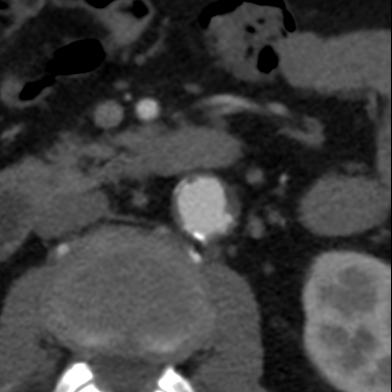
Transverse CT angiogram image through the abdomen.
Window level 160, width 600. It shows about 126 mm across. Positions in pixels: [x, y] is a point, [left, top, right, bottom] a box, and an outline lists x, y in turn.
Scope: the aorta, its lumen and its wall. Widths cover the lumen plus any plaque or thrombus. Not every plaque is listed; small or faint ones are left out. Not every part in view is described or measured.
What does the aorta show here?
Abdominal aorta: outline [202, 173, 224, 177, 237, 190, 241, 203, 237, 223, 224, 236, 210, 241, 190, 236, 177, 223, 173, 211, 173, 192, 186, 179]
- finding: single lumen, without aneurysm or stenosis
- size: measuring 22 by 21 mm
- lumen: [202, 206], about 250 HU
- non-calcified wall material: outline [219, 177, 224, 177, 239, 194, 241, 211, 231, 229, 227, 228, 231, 215, 225, 211], along the left wall, about 20 HU
- calcified plaque: [198, 235], along the posterior wall